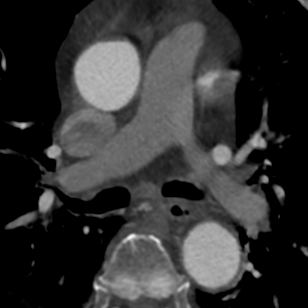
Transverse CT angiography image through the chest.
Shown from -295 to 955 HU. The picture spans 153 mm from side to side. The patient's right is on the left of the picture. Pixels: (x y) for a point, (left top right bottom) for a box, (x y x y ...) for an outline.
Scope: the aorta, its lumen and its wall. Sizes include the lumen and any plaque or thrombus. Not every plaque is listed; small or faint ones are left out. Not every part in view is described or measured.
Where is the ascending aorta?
Outline (98 43 128 43 136 54 138 64 136 87 132 95 118 108 103 109 94 105 83 96 76 82 76 63 86 51).
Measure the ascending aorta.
Diameter about 33 mm.
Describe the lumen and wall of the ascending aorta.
Lumen: about 560 HU.
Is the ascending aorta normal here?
Not aneurysmal, dissected or narrowed.
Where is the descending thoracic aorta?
Outline (206 223 214 223 225 230 234 239 238 250 235 272 224 283 217 285 201 284 185 266 185 241 193 230).
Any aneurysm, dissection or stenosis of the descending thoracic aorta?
Not aneurysmal, dissected or narrowed.
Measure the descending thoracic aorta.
About 29 mm across.
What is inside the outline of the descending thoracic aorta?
Lumen: about 520 HU.